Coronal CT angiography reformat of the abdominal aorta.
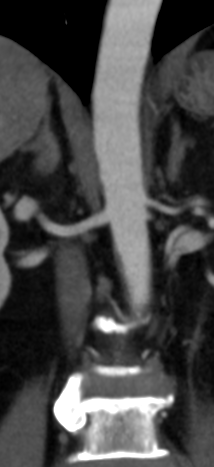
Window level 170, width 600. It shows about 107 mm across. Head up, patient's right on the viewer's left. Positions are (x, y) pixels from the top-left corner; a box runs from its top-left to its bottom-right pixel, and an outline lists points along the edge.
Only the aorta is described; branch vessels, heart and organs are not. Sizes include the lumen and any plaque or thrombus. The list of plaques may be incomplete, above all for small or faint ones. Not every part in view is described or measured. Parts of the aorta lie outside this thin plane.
Aorta:
Aorta from the descending thoracic part to the abdominal part (93, 0)-(160, 306): single lumen, without aneurysm or stenosis, greatest width here about 24 mm. Non-calcified wall material: (120, 266).
IMPRESSION
No aneurysm, dissection or stenosis here. Atherosclerosis, with non-calcified plaque or thrombus.